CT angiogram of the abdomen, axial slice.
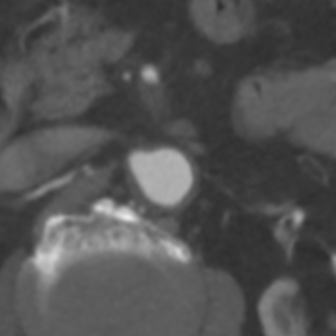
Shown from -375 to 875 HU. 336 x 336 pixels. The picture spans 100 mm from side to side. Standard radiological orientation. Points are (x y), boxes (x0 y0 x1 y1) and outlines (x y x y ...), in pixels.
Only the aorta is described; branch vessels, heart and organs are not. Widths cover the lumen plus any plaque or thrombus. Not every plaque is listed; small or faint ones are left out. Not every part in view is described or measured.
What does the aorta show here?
Abdominal aorta: (129 148 191 205)
- finding: single lumen, without aneurysm or stenosis
- size: measuring 20 by 16 mm